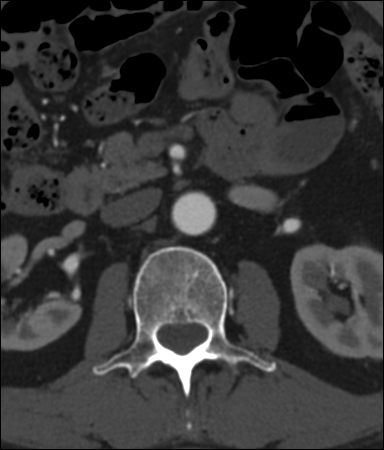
Axial CT angiography image of the abdomen.
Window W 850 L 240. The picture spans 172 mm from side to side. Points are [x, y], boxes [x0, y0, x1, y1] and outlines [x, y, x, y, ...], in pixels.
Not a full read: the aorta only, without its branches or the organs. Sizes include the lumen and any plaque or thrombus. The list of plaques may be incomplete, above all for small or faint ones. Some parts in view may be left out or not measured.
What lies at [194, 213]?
Contrast-filled lumen of the abdominal aorta.
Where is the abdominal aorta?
[173, 192, 215, 234].
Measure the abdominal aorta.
About 19 mm across.
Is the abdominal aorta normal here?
Not aneurysmal, dissected or narrowed.
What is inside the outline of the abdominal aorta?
Contrast-filled lumen: near 380 HU.